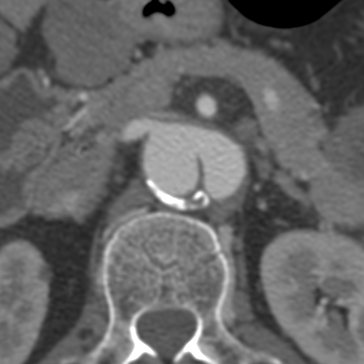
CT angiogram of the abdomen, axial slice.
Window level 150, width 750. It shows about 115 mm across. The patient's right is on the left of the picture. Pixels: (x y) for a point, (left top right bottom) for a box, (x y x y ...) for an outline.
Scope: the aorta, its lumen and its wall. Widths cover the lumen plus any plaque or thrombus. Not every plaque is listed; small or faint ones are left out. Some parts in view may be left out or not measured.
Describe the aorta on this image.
Abdominal aorta: outline (159 121 200 126 236 143 244 160 244 176 236 190 223 199 210 199 186 210 174 210 159 199 143 179 145 142 148 132)
- finding: dissection, with two lumens
- size: 33 x 27 mm
- true lumen: outline (204 130 227 136 242 151 244 176 236 190 223 199 208 197 203 184), on the left side
- false lumen: (172 154), along the right anterior wall, near 270 HU
- calcified plaque: (167 198), along the right posterior wall